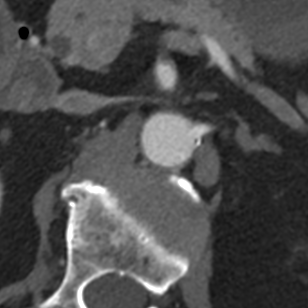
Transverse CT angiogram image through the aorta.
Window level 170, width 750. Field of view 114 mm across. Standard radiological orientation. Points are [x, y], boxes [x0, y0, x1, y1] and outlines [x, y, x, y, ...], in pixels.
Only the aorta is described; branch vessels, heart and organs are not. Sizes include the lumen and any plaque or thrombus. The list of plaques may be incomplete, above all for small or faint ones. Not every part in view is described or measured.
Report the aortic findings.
Aorta: [142, 113, 196, 167]
- finding: not aneurysmal, dissected or narrowed
- size: 20 x 20 mm